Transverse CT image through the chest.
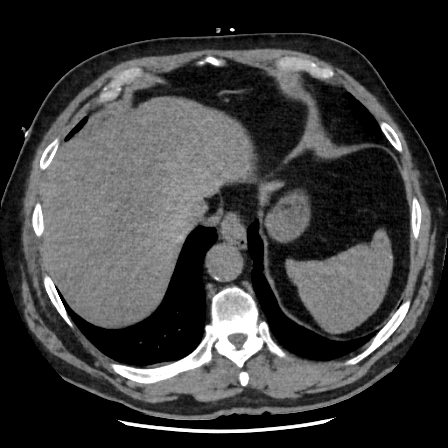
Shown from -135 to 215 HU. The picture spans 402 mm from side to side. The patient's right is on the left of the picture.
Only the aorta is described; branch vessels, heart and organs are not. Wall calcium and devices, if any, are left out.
The image passes through the descending aorta.
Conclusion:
No intravenous contrast. The aortic blood measures about 50 HU. No aortic aneurysm.